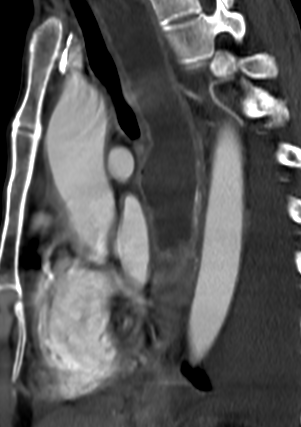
Oblique sagittal (candy-cane) CT angiogram reformat of the thoracic aorta.
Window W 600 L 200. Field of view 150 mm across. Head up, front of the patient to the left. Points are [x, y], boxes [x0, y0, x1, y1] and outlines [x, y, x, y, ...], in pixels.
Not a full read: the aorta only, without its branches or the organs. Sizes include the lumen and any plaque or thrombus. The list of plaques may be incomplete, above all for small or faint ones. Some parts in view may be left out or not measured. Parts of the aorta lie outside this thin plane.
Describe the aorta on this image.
Ascending aorta [45, 79, 114, 243]: single lumen, without aneurysm or stenosis, greatest width here about 28 mm.
Descending aorta outline [228, 128, 237, 143, 241, 169, 241, 233, 237, 272, 223, 321, 209, 346, 203, 353, 196, 355, 192, 350, 190, 339, 191, 307, 201, 268, 216, 149, 221, 132, 227, 131]: not aneurysmal, dissected or narrowed, greatest width here about 18 mm.